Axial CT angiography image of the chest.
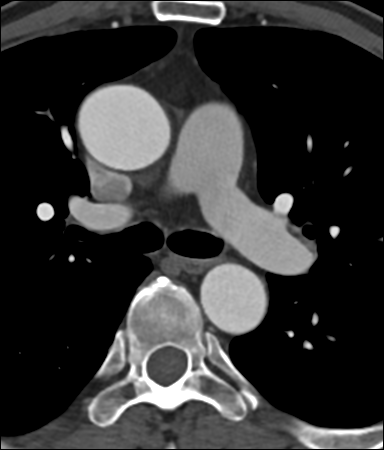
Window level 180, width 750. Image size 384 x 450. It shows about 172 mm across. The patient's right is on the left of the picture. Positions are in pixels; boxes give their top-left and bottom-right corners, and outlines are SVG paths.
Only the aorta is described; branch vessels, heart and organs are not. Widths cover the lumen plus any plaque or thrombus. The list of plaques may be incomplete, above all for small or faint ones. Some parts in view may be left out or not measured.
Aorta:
Ascending aorta x1=80 y1=86 x2=168 y2=168: slightly wide (borderline), with no dissection or stenosis, about 39 mm across.
Descending aorta x1=201 y1=266 x2=264 y2=332: single lumen, without aneurysm or stenosis, diameter about 29 mm.
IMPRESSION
Borderline calibre of the ascending aorta.